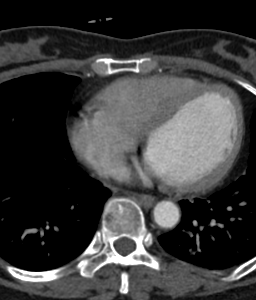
Axial CT angiography image of the chest.
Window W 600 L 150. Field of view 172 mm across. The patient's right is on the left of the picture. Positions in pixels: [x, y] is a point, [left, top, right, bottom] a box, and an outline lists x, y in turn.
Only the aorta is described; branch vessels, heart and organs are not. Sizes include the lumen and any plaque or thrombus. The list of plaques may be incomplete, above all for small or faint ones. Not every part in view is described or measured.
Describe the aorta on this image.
Descending thoracic aorta: outline [162, 201, 171, 202, 178, 210, 178, 218, 170, 227, 161, 226, 155, 220, 155, 207]
- finding: normal
- size: measuring 18 by 17 mm